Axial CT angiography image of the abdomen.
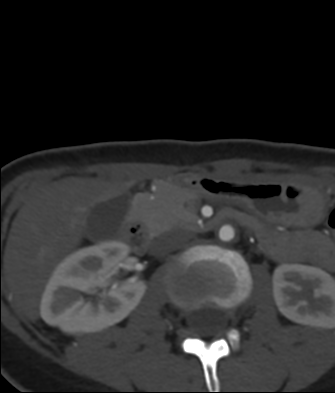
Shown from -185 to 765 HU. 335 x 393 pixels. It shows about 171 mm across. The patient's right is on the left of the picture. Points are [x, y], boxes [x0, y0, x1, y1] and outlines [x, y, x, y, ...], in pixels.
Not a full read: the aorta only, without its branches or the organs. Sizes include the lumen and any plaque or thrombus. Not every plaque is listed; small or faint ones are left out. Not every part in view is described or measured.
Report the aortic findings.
Abdominal aorta outline [221, 223, 232, 223, 237, 228, 237, 239, 232, 244, 221, 244, 216, 239, 216, 228]: luminal narrowing, measuring 12 by 11 mm. Contrast-filled lumen: outline [224, 225, 232, 228, 233, 235, 228, 240, 220, 237, 220, 229], 40% of the cross-section. Non-calcified wall material: outline [231, 223, 237, 228, 237, 239, 232, 244, 228, 244, 227, 241, 234, 235], along the left wall, about 60 HU.